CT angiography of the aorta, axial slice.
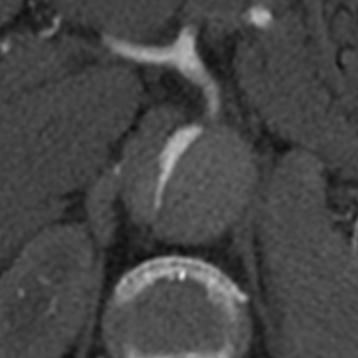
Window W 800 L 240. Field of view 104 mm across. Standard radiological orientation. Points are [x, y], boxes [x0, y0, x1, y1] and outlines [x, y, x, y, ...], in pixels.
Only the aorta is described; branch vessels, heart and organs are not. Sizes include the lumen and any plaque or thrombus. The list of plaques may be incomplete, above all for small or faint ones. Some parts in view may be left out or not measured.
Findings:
Aorta [128, 123, 248, 237]: dissection, diameter about 34 mm. True lumen: outline [185, 125, 200, 125, 202, 133, 179, 158, 173, 176, 163, 188, 159, 208, 153, 209, 155, 181, 160, 171, 157, 156, 167, 139], on the right anterior side. Non-calcified plaque or thrombus: [207, 185], around most of the circumference.
Conclusion:
Dissection of the aorta.